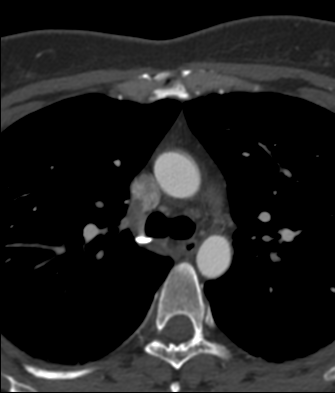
Transverse CT angiogram image through the chest.
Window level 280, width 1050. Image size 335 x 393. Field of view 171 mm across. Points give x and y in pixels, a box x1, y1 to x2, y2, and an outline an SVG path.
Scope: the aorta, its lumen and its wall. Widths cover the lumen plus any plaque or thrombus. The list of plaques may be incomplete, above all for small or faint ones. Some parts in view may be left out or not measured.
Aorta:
Ascending aorta x1=155 y1=153 x2=197 y2=195: unremarkable, about 19 mm wide, cut at a slant.
Descending thoracic aorta x1=198 y1=237 x2=228 y2=275: normal, short axis about 16 mm (oblique cut).
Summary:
Normal aorta here.